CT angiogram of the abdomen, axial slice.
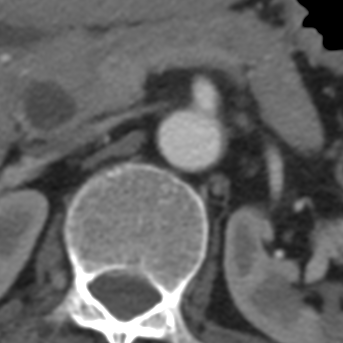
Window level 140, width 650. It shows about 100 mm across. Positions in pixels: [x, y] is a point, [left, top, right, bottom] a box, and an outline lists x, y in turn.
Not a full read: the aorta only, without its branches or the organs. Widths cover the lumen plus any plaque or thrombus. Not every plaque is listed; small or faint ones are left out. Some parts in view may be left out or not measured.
FINDINGS
Abdominal aorta [160, 111, 219, 167]: no aneurysm, dissection or stenosis, 18 x 17 mm.
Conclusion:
No aneurysm, dissection or stenosis here.